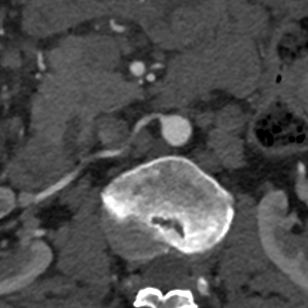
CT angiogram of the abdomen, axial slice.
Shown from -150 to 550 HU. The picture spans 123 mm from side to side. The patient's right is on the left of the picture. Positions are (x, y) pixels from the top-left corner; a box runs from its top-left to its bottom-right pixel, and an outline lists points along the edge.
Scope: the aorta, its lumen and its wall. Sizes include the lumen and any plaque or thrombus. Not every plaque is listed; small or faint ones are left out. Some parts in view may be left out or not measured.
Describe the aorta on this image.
[{"segment": "abdominal aorta", "location": "outline (170, 115) (182, 116) (189, 122) (191, 133) (182, 144) (170, 144) (161, 133) (161, 120)", "finding": "not aneurysmal, dissected or narrowed", "size": "about 12 mm across"}]